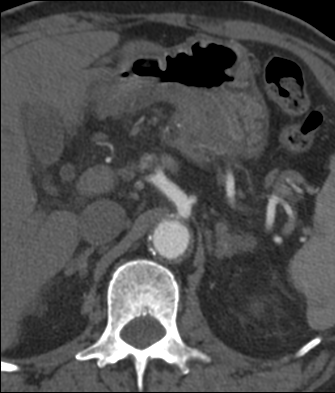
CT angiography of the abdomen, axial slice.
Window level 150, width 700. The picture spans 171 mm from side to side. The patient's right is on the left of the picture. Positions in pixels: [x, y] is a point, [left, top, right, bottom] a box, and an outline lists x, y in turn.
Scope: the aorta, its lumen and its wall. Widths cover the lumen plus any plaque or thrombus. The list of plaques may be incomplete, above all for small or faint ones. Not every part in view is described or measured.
FINDINGS
Abdominal aorta outline [178, 207, 185, 207, 188, 210, 186, 221, 193, 233, 193, 244, 190, 251, 181, 260, 160, 261, 148, 250, 145, 234, 148, 227, 158, 217, 170, 214]: non-enhancing wall thickening beside the lumen, measuring 28 by 24 mm. Patent lumen: outline [163, 220, 179, 221, 188, 232, 186, 247, 176, 257, 164, 256, 156, 249, 153, 242, 155, 229], taking 55% of the vessel's area. Wall thickening: outline [164, 215, 166, 218, 158, 224, 154, 233, 152, 235, 148, 233, 148, 227, 158, 217], on the right anterior side; outline [182, 220, 186, 221, 193, 233, 193, 244, 190, 251, 181, 260, 175, 262, 158, 260, 155, 257, 157, 252, 166, 258, 176, 258, 187, 247, 190, 236, 187, 228, 180, 222], along the left posterior wall. Calcified plaque: [154, 253], on the right posterior side.
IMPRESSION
Non-enhancing wall thickening of the abdominal aorta. Calcified plaque.